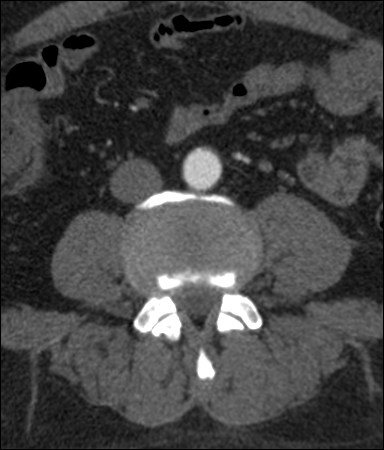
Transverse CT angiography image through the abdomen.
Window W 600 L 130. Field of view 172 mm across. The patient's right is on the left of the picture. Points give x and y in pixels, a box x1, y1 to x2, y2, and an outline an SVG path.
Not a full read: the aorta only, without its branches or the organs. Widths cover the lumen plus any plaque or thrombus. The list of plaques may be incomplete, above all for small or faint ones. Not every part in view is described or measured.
FINDINGS
Abdominal aorta x1=185 y1=150 x2=219 y2=189: single lumen, without aneurysm or stenosis, measuring 18 by 16 mm. Contrast-filled lumen: about 280 HU.
Conclusion:
No aneurysm, dissection or stenosis here.